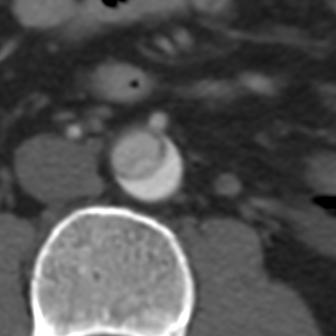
CT angiography of the abdomen, axial slice.
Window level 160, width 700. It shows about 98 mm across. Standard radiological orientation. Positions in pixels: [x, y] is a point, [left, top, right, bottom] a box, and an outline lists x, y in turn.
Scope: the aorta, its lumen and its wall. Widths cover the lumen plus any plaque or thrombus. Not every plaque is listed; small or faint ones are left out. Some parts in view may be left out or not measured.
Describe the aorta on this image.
Abdominal aorta: [113, 127, 181, 199]
- finding: dissection
- size: measuring 23 by 19 mm
- true lumen: [137, 155], on the right anterior side, near 200 HU
- false lumen: outline [168, 142, 181, 160, 178, 185, 160, 199, 134, 197, 122, 187, 119, 177, 137, 179, 160, 168], on the left posterior side, about 330 HU